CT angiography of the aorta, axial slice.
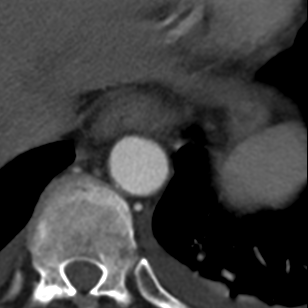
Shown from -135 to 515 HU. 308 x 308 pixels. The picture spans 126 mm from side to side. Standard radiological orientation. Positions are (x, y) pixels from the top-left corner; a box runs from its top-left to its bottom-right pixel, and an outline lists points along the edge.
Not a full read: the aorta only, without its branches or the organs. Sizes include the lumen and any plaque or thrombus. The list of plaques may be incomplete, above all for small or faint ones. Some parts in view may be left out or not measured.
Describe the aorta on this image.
Aorta (111, 138)-(166, 192): no aneurysm, dissection or stenosis, measuring 25 by 22 mm.